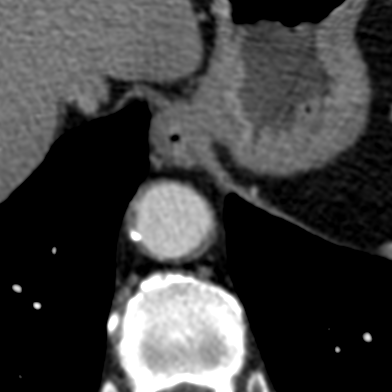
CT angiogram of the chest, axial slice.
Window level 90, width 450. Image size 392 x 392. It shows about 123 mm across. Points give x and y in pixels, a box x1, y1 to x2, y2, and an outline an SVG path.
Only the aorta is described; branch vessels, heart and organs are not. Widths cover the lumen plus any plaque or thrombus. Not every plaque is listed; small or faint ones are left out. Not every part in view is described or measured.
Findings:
Descending thoracic aorta outline M160 185L189 189L204 202L208 212L206 232L180 256H159L133 237L130 213L150 189Z: not aneurysmal, dissected or narrowed, about 23 mm across. Wall calcification: (x=135, y=236), along the right posterior wall.
Conclusion:
No aneurysm, dissection or stenosis here. Aortic wall calcification.